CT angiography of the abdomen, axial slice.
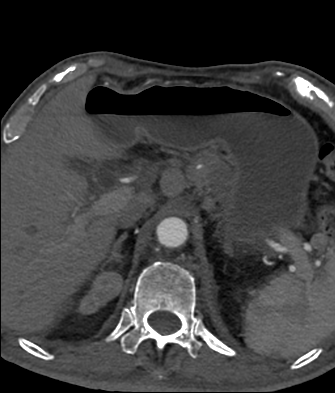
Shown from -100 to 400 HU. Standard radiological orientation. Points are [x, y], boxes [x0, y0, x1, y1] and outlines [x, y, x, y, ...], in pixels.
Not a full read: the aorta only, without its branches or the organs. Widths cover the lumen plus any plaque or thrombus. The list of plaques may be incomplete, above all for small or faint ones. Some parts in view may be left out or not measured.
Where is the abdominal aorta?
[156, 216, 188, 248].
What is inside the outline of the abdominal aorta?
Patent lumen: outline [172, 217, 184, 223, 186, 235, 181, 243, 177, 245, 166, 245, 160, 241, 157, 228, 165, 219].
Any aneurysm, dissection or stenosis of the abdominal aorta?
Not aneurysmal, dissected or narrowed.